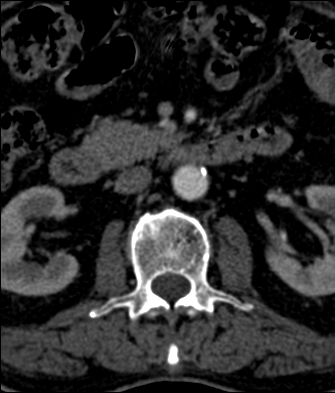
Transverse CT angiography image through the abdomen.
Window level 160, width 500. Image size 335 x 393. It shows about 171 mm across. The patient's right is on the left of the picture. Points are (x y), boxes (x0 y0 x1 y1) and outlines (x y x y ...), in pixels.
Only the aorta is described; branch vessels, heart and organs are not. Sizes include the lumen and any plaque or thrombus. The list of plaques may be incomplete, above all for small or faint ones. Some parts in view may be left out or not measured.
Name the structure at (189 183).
Contrast-filled lumen of the abdominal aorta.
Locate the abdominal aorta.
Outline (186 165 206 170 206 189 198 197 182 197 174 187 173 177).
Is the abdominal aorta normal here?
No aneurysm, dissection or stenosis.
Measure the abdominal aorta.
About 18 mm across.
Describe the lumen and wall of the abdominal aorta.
Contrast-filled lumen: near 230 HU. Calcified plaque: (203 171), along the left anterior wall.